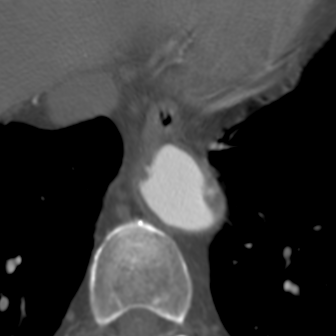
Axial CT angiogram image of the chest.
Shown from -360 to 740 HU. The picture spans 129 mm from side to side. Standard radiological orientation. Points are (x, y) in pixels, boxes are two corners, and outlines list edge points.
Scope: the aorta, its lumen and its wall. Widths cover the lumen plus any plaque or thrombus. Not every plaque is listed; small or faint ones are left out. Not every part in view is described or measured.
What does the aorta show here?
[{"segment": "descending thoracic aorta", "location": "(140, 144)-(223, 230)", "finding": "no aneurysm, dissection or stenosis", "size": "about 26 mm wide, cut at a slant", "patent lumen": "about 450 HU", "non-calcified wall material": "(217, 203), on the left side, near 80 HU"}]